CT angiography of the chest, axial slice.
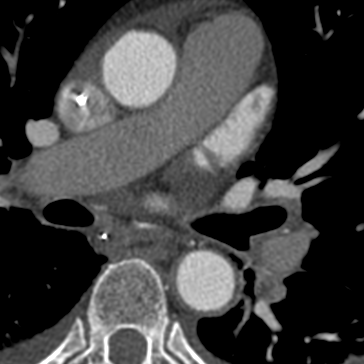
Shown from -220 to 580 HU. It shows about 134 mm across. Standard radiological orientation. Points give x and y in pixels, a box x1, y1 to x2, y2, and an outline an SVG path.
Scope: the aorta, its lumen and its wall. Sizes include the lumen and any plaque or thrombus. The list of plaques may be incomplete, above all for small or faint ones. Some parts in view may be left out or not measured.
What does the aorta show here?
Proximal ascending aorta outline M127 33H153L165 40L175 55V70L170 84L147 105H125L110 93L103 81L105 53Z: not aneurysmal, dissected or narrowed, diameter about 27 mm. Patent lumen: near 370 HU.
Descending aorta outline M192 252L214 253L232 269V295L217 309H196L178 291V268Z: no aneurysm, dissection or stenosis, diameter about 21 mm.